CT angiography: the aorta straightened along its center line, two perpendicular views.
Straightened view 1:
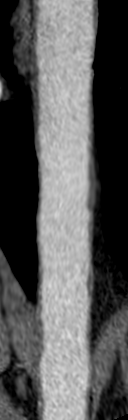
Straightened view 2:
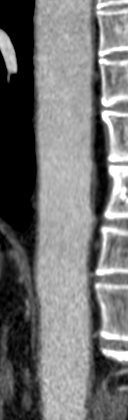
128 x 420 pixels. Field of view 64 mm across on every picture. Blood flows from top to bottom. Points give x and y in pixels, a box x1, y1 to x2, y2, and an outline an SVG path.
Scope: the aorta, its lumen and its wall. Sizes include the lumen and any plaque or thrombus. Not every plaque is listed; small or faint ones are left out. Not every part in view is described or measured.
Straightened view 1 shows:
Aorta from the descending thoracic part to the abdominal part outline M39 0H92L94 37L90 47L87 101L89 261L86 288L89 304L85 335L88 378L84 419H43L44 412L39 408L43 399L39 362L44 348L39 229L42 197L38 133L41 121L40 69L36 48Z: single lumen, without aneurysm or stenosis, up to about 28 mm wide on this picture.
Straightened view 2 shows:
Aorta from the descending thoracic part to the abdominal part outline M38 0H90L89 156L92 168L89 209L93 219L85 258L89 359L83 404L87 414L83 419H45L43 414L39 375L42 322L37 290L40 231L36 75Z: single lumen, without aneurysm or stenosis, greatest width here about 28 mm.
Conclusion:
No aneurysm, dissection or stenosis here.